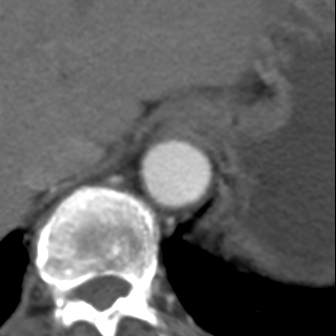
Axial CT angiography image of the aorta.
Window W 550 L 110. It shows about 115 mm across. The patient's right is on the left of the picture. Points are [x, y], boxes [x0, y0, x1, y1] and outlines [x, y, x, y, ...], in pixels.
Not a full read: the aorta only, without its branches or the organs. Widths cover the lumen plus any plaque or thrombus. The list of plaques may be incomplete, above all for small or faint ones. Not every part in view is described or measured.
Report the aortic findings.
Aorta: [144, 143, 207, 205]
- finding: no aneurysm, dissection or stenosis
- size: diameter about 22 mm
- contrast-filled lumen: near 260 HU